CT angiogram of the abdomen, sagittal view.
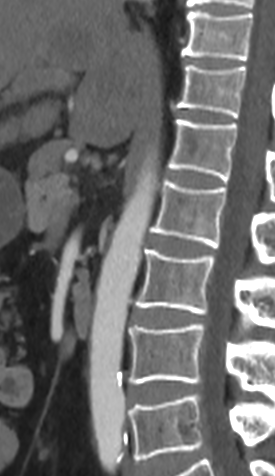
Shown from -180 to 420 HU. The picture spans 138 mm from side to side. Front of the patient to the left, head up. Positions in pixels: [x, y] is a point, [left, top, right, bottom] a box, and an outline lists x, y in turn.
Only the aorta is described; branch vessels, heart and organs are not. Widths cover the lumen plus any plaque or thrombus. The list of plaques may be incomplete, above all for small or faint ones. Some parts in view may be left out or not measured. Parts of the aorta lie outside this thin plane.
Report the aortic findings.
[{"segment": "abdominal aorta", "location": "outline [143, 182, 150, 184, 148, 216, 138, 244, 138, 261, 130, 283, 118, 360, 123, 395, 120, 429, 126, 435, 126, 446, 118, 447, 99, 434, 95, 427, 92, 335, 97, 308, 93, 306, 93, 296, 116, 230, 137, 192, 144, 188]", "finding": "no aneurysm, dissection or stenosis", "size": "greatest width here about 18 mm", "non-calcified plaque or thrombus": "[96, 298]", "calcified plaque": "[119, 375]; [125, 438]"}]